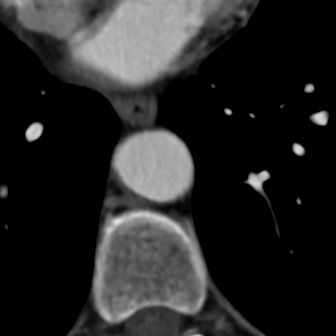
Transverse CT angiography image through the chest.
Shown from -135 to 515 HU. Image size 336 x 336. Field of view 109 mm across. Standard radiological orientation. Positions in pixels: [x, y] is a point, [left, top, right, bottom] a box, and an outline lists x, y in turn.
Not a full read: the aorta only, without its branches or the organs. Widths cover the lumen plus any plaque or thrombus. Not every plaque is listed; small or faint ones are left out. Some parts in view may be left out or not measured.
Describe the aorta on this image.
Descending aorta outline [146, 130, 166, 130, 189, 151, 193, 164, 191, 184, 182, 195, 170, 201, 142, 197, 130, 189, 113, 168, 117, 147, 126, 138]: single lumen, without aneurysm or stenosis, measuring 27 by 22 mm.